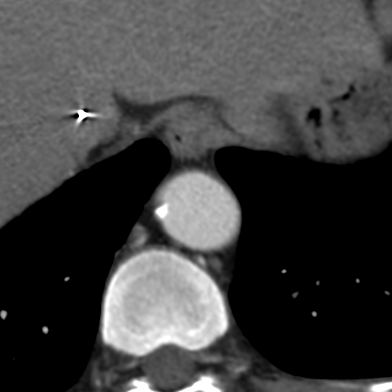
Axial CT angiography image of the chest.
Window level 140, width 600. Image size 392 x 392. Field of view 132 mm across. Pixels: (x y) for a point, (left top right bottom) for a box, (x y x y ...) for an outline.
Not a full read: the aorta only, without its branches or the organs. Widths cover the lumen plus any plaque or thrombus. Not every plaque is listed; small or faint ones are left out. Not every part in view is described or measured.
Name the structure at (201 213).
Patent lumen of the descending thoracic aorta.
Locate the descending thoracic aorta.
(158 173 235 246).
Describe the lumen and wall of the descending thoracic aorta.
Patent lumen: near 270 HU. Wall calcification: (161 211), on the right side.
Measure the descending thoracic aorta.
About 23 mm wide, cut at a slant.
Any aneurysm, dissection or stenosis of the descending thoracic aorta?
Not aneurysmal, dissected or narrowed.